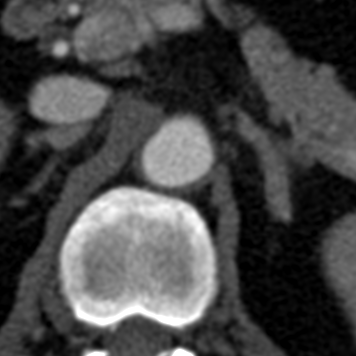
CT angiogram of the aorta, axial slice.
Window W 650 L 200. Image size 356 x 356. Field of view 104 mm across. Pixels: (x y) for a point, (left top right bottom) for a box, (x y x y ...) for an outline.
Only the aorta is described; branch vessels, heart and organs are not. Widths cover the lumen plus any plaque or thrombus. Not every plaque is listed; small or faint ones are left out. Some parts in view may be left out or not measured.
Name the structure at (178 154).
Contrast-filled lumen of the aorta.
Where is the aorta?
(137 118 212 193).
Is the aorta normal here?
Single lumen, without aneurysm or stenosis.
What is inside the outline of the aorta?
Contrast-filled lumen: near 300 HU.
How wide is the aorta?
22 x 20 mm.